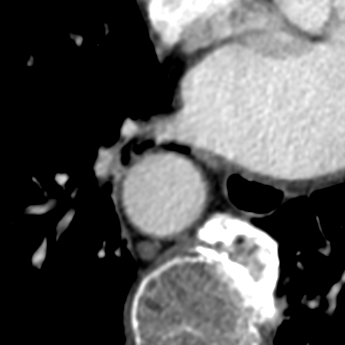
CT angiography of the chest, axial slice.
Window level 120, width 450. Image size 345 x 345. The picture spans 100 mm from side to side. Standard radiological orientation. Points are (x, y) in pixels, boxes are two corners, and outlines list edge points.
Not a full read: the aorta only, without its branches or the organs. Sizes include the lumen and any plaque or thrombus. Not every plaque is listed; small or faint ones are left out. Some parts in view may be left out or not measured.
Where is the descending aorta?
Outline (150, 154) (182, 156) (199, 171) (206, 189) (199, 214) (170, 236) (143, 231) (124, 205) (126, 173).
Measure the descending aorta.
Measuring 24 by 24 mm.
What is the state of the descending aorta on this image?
Not aneurysmal, dissected or narrowed.
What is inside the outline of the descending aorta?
Contrast-filled lumen: near 230 HU.